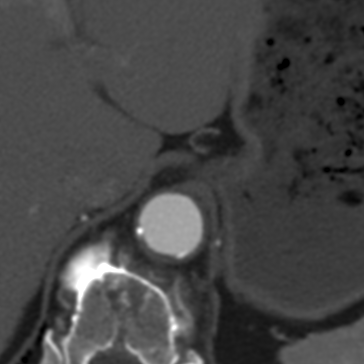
Axial CT angiogram image of the aorta.
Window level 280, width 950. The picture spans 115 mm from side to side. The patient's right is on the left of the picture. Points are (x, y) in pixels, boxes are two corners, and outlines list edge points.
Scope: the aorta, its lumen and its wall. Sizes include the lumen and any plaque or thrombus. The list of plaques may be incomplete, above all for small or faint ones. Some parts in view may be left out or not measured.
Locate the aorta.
(134, 191)-(207, 264).
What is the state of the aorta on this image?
Not aneurysmal, dissected or narrowed.
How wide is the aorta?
Diameter about 23 mm.
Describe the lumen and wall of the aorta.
Lumen: (172, 221), near 410 HU. Non-calcified plaque or thrombus: outline (137, 238) (156, 253) (175, 257) (178, 263) (151, 260) (138, 247), on the right posterior side. Wall calcification: (140, 230), on the right side.